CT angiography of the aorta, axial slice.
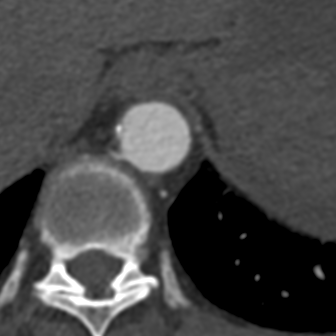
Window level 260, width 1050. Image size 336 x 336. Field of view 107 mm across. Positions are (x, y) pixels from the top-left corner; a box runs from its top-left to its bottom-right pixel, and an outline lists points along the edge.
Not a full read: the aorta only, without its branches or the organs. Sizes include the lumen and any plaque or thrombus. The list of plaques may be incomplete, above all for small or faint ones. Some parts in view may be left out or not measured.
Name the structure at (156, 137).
Contrast-filled lumen of the aorta.
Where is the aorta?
(116, 103)-(188, 171).
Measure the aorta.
Measuring 24 by 22 mm.
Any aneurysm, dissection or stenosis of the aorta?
Not aneurysmal, dissected or narrowed.
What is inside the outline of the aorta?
Contrast-filled lumen: about 440 HU.